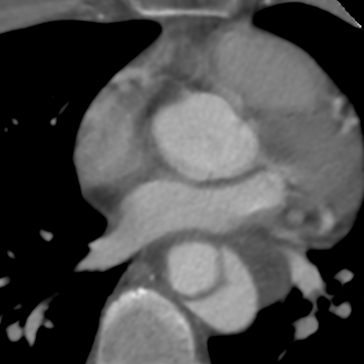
Axial CT angiography image of the chest.
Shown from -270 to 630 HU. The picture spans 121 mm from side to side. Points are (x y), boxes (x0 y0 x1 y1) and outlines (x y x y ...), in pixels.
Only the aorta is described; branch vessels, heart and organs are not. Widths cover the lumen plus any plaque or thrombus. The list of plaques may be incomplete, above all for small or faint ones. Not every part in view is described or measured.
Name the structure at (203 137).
Patent lumen of the proximal ascending aorta.
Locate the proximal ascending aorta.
Outline (191 93 218 95 254 129 258 152 247 167 233 175 190 179 166 157 154 135 154 120 162 110 180 104).
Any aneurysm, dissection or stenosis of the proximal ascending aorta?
Not aneurysmal, dissected or narrowed.
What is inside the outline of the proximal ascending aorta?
Patent lumen: near 330 HU.
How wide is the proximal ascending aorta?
Short axis about 27 mm (oblique cut).
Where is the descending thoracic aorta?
Outline (184 243 207 243 217 249 227 249 238 258 256 296 256 308 241 327 221 329 205 321 186 304 184 296 170 282 168 255 174 247).
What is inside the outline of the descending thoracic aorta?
True lumen: outline (184 243 207 243 217 251 217 276 213 284 192 295 180 292 170 282 168 274 170 251), on the right anterior side. False lumen: outline (223 249 238 258 256 296 252 316 237 329 215 327 188 306 189 302 200 302 212 296 226 284), on the left posterior side, about 320 HU.
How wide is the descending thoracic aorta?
About 23 mm wide, cut at a slant.
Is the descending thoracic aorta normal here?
Dissection.
The ascending aorta is spared here and on the rest of the scan: Stanford type B.